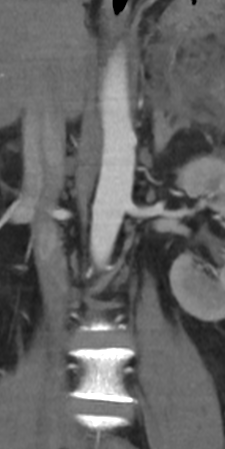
CT angiography of the abdomen, coronal view.
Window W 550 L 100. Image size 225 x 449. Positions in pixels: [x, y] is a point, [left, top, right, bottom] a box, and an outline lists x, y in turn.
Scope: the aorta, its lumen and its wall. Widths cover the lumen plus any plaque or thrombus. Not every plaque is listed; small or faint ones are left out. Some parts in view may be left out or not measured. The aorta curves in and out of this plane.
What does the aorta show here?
Aorta from the diaphragm to the abdominal part outline [112, 62, 123, 72, 128, 121, 136, 141, 131, 149, 130, 202, 127, 210, 122, 212, 108, 254, 103, 263, 99, 263, 94, 256, 91, 235, 105, 153, 104, 90]: single lumen, without aneurysm or stenosis.